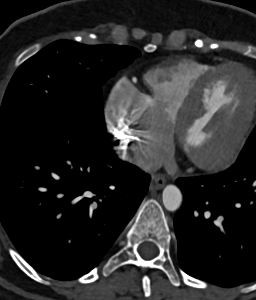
Transverse CT angiography image through the aorta.
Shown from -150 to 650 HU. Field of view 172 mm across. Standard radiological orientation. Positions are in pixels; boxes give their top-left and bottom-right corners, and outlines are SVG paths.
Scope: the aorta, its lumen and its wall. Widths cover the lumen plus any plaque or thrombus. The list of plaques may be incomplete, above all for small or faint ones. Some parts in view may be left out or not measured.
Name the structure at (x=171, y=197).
Patent lumen of the aorta.
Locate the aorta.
Outline M168 186L175 187L180 194V200L174 209L167 208L163 201V192Z.
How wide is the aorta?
About 12 mm wide, cut at a slant.
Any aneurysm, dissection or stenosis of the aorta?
Not aneurysmal, dissected or narrowed.
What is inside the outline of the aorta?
Patent lumen: near 360 HU.